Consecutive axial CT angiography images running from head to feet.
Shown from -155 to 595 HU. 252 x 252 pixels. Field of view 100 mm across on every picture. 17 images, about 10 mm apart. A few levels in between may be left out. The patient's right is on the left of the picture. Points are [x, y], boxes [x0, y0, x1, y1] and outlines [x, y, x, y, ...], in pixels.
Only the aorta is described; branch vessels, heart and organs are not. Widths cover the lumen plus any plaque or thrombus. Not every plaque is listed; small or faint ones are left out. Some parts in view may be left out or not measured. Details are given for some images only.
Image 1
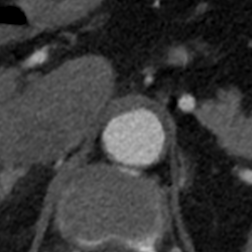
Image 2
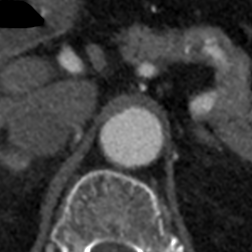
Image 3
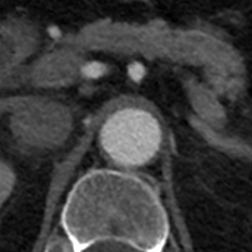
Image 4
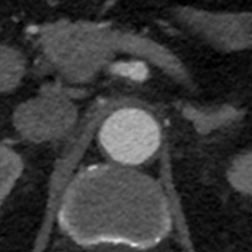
Image 4. Aorta outline [120, 109, 143, 111, 157, 124, 159, 145, 140, 162, 121, 162, 101, 144, 104, 123]: single lumen, without aneurysm or stenosis, measuring 23 by 21 mm.
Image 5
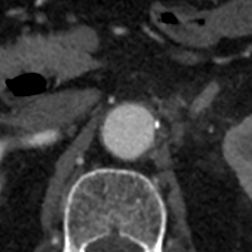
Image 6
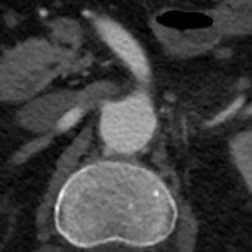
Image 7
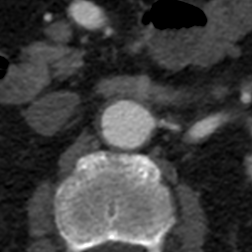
Image 5. Aorta outline [123, 104, 143, 107, 155, 119, 152, 140, 135, 157, 121, 157, 104, 143, 106, 118]: single lumen, without aneurysm or stenosis, measuring 22 by 20 mm. Wall calcification: [155, 124], on the left side.
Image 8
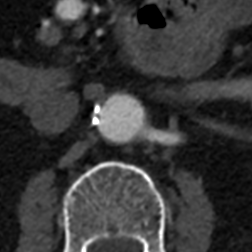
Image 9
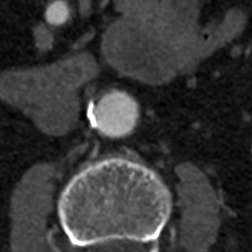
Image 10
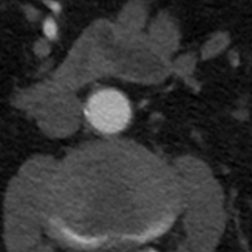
Image 9. Abdominal aorta outline [113, 92, 125, 94, 135, 104, 132, 128, 120, 135, 101, 132, 89, 120, 91, 104]: single lumen, without aneurysm or stenosis, diameter about 18 mm. Wall calcification: [92, 120], along the right wall.
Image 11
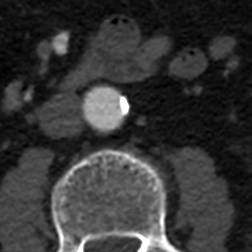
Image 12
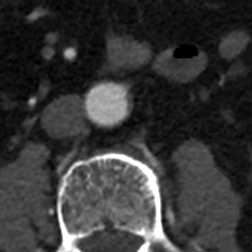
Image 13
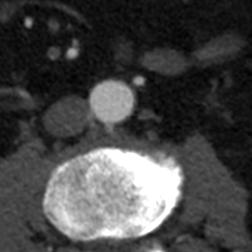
Image 11. Abdominal aorta outline [98, 87, 109, 87, 128, 102, 128, 112, 113, 128, 96, 127, 85, 117, 85, 98, 92, 89]: not aneurysmal, dissected or narrowed, measuring 18 by 17 mm. Wall calcification: [124, 105], along the left wall.
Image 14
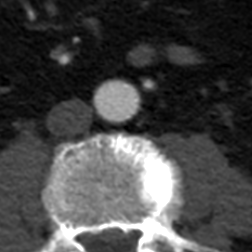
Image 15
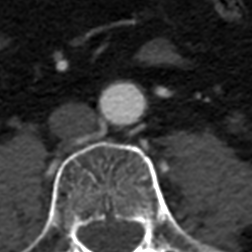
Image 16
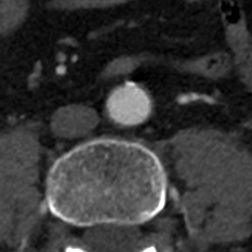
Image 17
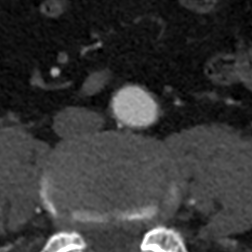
Image 15. Abdominal aorta outline [118, 84, 133, 85, 144, 98, 142, 113, 133, 122, 113, 122, 102, 111, 101, 97, 109, 87]: no aneurysm, dissection or stenosis, 18 x 16 mm.
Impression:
No aneurysm, dissection or stenosis on these images. Atherosclerosis, with calcified plaque.